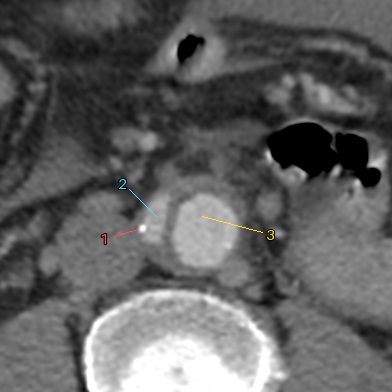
Axial CT angiogram image of the abdomen.
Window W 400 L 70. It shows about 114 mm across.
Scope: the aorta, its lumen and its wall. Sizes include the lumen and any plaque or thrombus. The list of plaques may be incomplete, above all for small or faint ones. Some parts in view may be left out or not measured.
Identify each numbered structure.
1. Calcified plaque in the abdominal aorta.
2. True lumen of the abdominal aorta.
3. False lumen of the abdominal aorta.
Dissection of the abdominal aorta. Aortic wall calcification.